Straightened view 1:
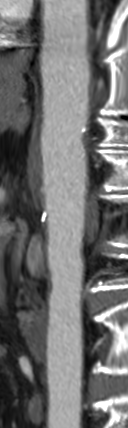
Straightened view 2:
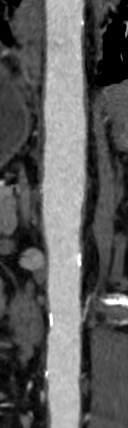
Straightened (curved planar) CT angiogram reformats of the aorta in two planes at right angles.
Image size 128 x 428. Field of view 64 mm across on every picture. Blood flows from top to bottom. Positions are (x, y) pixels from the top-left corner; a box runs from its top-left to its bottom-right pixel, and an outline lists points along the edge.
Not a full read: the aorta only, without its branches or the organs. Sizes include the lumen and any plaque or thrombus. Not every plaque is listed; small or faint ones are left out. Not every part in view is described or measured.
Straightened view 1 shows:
Aorta from the descending thoracic part to the abdominal part (40, 0)-(94, 427): not aneurysmal, dissected or narrowed, up to about 23 mm wide on this picture. Non-calcified plaque or thrombus: (49, 282); outline (83, 132) (88, 134) (89, 144) (86, 151) (80, 139); outline (87, 6) (90, 7) (91, 14) (88, 23) (92, 33) (89, 36) (86, 35) (85, 21). Calcified plaque: (44, 215).
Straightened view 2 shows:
Aorta from the descending thoracic part to the abdominal part (41, 0)-(88, 427): not aneurysmal, dissected or narrowed, greatest width here about 21 mm. Non-calcified plaque or thrombus: (49, 416); (83, 218). Calcified plaque: (51, 317); (79, 263).
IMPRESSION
No aneurysm, dissection or stenosis here. Atherosclerosis, with calcified plaque and non-calcified plaque or thrombus.